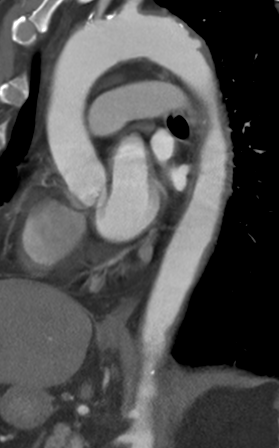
Oblique sagittal (candy-cane) CT angiogram reformat of the thoracic aorta.
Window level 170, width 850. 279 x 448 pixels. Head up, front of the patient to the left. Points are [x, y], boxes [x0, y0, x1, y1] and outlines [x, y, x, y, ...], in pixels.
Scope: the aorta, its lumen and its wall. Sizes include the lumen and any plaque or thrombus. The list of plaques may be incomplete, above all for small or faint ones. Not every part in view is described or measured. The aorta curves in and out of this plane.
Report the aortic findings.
Aorta from the ascending part to the descending thoracic part [48, 8, 231, 373]: no aneurysm, dissection or stenosis. Non-calcified plaque or thrombus: outline [186, 24, 192, 28, 194, 33, 203, 39, 203, 44, 207, 46, 206, 49, 210, 53, 209, 57, 214, 67, 211, 73, 205, 59, 196, 49, 200, 45, 199, 40, 189, 37, 188, 31, 182, 26]; outline [213, 98, 219, 98, 218, 102, 224, 108, 221, 113, 222, 129, 219, 129, 215, 117, 206, 142, 199, 142, 205, 137, 202, 135, 201, 122, 208, 119, 208, 114, 199, 110, 199, 106, 208, 104, 214, 110]; outline [225, 158, 230, 158, 229, 162, 231, 166, 228, 167, 230, 171, 230, 182, 227, 184, 224, 204, 218, 214, 218, 220, 215, 226, 217, 228, 214, 232, 213, 242, 208, 246, 196, 279, 193, 279, 199, 259, 210, 239, 218, 210, 219, 195, 225, 177]. Calcified plaque: [110, 17].
Aorta from the diaphragm to the abdominal part outline [145, 373, 151, 379, 151, 394, 141, 400, 144, 403, 141, 420, 146, 430, 148, 423, 151, 447, 133, 447, 127, 435, 137, 430, 138, 419, 133, 411, 138, 401, 141, 404, 141, 385, 148, 385]: single lumen, without aneurysm or stenosis, cut off-center by this plane.